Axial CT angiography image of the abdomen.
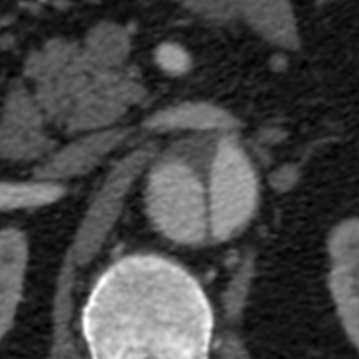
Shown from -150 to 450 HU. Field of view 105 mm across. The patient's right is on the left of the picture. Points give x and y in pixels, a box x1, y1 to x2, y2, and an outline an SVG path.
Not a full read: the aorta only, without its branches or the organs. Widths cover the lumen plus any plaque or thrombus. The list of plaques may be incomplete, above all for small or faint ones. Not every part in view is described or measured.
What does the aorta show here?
Abdominal aorta x1=149 y1=142 x2=256 y2=240: dissection, with two lumens, about 30 mm across. True lumen: (x=232, y=190), on the left side. False lumen: outline M176 162L189 168L203 189L206 220L198 240L170 238L149 212L153 201L151 175Z, along the right posterior wall, near 190 HU. Non-calcified wall material: outline M184 142L217 145L206 189L192 170L178 160L163 165L159 162L170 149Z, on the anterior side, about 30 HU.